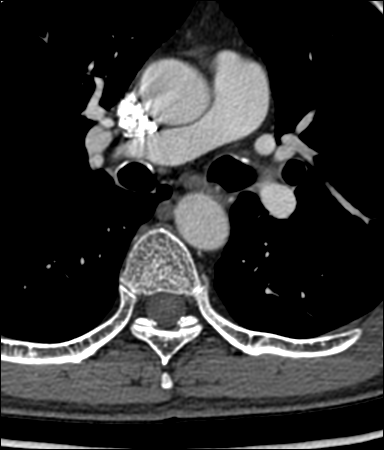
CT angiogram of the chest, axial slice.
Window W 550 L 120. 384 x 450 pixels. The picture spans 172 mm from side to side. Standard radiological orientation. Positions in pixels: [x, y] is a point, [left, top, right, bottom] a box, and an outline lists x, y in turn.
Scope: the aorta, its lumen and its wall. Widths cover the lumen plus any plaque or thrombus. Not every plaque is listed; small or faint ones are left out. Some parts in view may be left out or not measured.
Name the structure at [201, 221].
Lumen of the descending thoracic aorta.
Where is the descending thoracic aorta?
[176, 194, 227, 248].
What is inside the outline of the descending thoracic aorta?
Lumen: about 200 HU.
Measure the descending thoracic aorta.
Short axis about 22 mm (oblique cut).
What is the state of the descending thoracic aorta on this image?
Single lumen, without aneurysm or stenosis.